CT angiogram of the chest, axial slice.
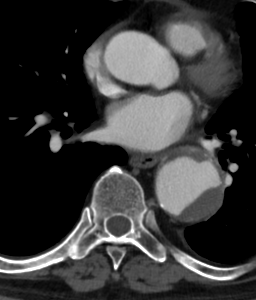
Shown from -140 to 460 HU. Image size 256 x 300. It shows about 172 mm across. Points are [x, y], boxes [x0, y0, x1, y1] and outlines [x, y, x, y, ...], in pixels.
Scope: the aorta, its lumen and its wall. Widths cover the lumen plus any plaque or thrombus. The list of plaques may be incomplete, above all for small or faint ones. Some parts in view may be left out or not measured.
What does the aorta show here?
[{"segment": "ascending aorta", "location": "outline [123, 32, 144, 34, 165, 48, 177, 68, 177, 76, 164, 87, 157, 87, 152, 83, 131, 83, 116, 77, 107, 68, 104, 61, 104, 54, 109, 42, 116, 35]", "finding": "no aneurysm, dissection or stenosis", "size": "short axis about 34 mm (oblique cut)"},
{"segment": "descending aorta", "location": "outline [183, 147, 195, 147, 208, 152, 219, 163, 224, 176, 224, 190, 219, 203, 208, 214, 195, 219, 183, 219, 170, 214, 158, 203, 154, 190, 154, 176, 159, 163, 170, 152]", "finding": "aneurysm", "size": "about 48 mm across", "lumen": "outline [182, 157, 192, 159, 197, 163, 210, 161, 217, 172, 220, 183, 203, 190, 178, 214, 175, 214, 162, 207, 163, 204, 159, 201, 156, 184, 159, 172, 163, 166]", "non-calcified wall material": "[205, 203], nearly circumferential", "calcified plaque": "[162, 205], along the right posterior wall"}]